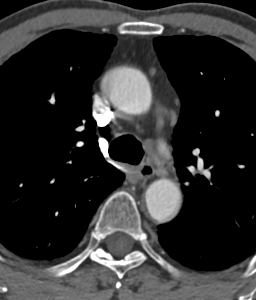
Transverse CT angiogram image through the chest.
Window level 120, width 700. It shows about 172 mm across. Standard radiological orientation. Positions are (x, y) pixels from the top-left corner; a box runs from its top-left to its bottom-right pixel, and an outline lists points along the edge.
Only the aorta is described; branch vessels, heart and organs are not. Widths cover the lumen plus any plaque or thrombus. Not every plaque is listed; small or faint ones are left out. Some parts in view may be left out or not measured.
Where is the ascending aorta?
(103, 67)-(151, 113).
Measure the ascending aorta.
Diameter about 33 mm.
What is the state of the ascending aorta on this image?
No aneurysm, dissection or stenosis.
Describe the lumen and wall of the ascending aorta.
Lumen: near 280 HU.
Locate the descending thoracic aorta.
(141, 179)-(180, 222).
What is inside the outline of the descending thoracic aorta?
Lumen: about 280 HU. Non-calcified wall material: (144, 207), along the right posterior wall, near 40 HU.
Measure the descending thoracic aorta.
30 x 26 mm.
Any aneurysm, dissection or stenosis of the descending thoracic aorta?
Not aneurysmal, dissected or narrowed.